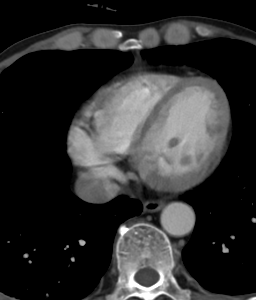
CT angiography of the chest, axial slice.
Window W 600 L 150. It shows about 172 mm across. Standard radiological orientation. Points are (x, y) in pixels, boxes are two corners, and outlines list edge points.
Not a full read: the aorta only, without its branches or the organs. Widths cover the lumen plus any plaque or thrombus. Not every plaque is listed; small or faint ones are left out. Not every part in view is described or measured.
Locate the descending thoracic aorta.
Outline (174, 204) (188, 206) (192, 211) (193, 224) (191, 229) (186, 233) (172, 234) (163, 226) (161, 221) (162, 213) (166, 208).
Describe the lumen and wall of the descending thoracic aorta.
Patent lumen: near 220 HU.
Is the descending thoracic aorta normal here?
Single lumen, without aneurysm or stenosis.
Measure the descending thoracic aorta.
22 x 21 mm.